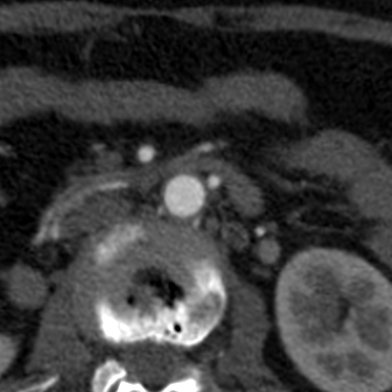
Axial CT angiography image of the abdomen.
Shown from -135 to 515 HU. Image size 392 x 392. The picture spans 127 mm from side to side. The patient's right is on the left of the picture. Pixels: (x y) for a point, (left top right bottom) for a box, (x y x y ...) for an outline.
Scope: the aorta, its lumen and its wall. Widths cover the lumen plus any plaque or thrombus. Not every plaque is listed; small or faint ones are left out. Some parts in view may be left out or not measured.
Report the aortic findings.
Abdominal aorta: (166 177 202 215)
- finding: no aneurysm, dissection or stenosis
- size: measuring 13 by 12 mm
- patent lumen: near 320 HU